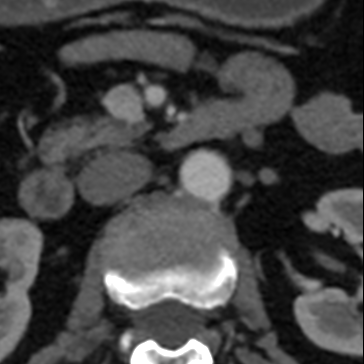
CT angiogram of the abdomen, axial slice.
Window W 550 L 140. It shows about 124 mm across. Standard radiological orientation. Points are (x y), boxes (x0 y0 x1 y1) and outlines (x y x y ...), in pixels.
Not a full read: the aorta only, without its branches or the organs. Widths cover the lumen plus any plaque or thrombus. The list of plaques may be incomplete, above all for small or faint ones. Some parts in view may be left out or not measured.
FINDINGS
Abdominal aorta (182 150 230 200): no aneurysm, dissection or stenosis, about 17 mm across.
Summary:
No aneurysm, dissection or stenosis here.